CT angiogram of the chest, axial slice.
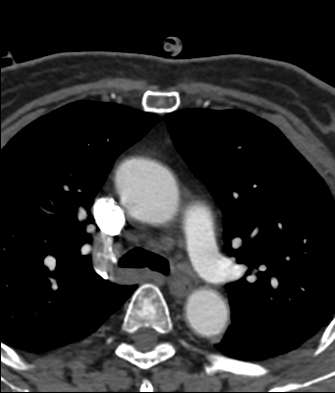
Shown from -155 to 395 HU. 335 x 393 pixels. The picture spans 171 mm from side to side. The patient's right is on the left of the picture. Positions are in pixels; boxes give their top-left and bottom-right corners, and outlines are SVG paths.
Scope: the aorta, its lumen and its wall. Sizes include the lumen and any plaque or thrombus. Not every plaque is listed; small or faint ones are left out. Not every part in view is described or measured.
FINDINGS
Ascending aorta x1=117 y1=160 x2=176 y2=222: no aneurysm, dissection or stenosis, short axis about 29 mm (oblique cut). Contrast-filled lumen: about 250 HU.
Descending aorta x1=187 y1=291 x2=226 y2=333: not aneurysmal, dissected or narrowed, measuring 23 by 20 mm. Contrast-filled lumen: about 250 HU.
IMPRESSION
No aneurysm, dissection or stenosis here.